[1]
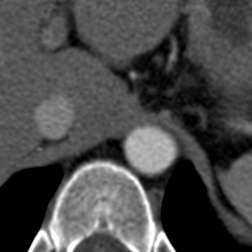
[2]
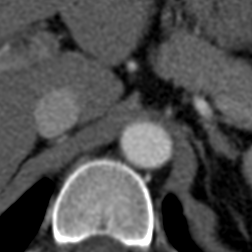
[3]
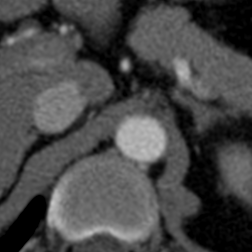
Axial CT angiogram series of the aorta from top to bottom.
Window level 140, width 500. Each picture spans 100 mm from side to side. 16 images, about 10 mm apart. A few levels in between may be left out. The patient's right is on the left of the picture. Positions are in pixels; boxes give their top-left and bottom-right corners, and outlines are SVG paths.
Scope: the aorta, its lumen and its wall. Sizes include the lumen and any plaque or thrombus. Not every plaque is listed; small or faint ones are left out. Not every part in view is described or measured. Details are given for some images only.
Image 3. Aorta x1=117 y1=117 x2=165 y2=160: unremarkable, 20 x 17 mm.
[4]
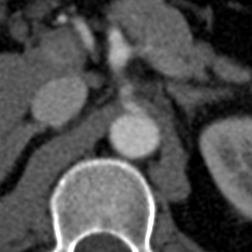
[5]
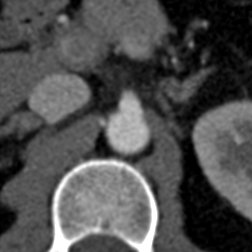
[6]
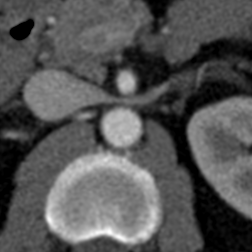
Image 5. Aorta x1=108 y1=98 x2=148 y2=151: unremarkable, short axis about 16 mm (oblique cut).
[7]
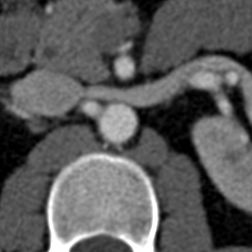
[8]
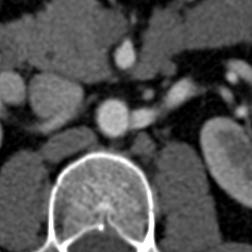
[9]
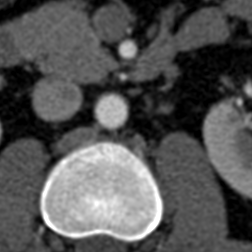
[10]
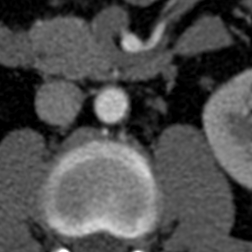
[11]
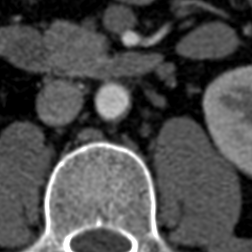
Image 9. Abdominal aorta x1=96 y1=96 x2=126 y2=126: normal, about 12 mm across.
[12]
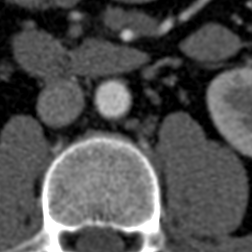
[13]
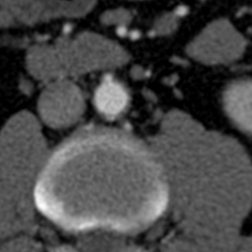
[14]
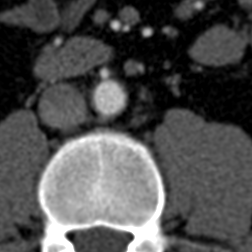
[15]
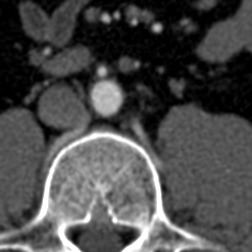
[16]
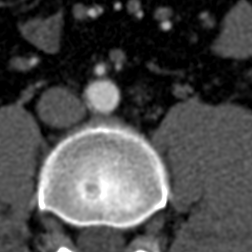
Image 15. Abdominal aorta x1=91 y1=81 x2=121 y2=114: normal, diameter about 13 mm.
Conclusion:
Normal aorta on these images.